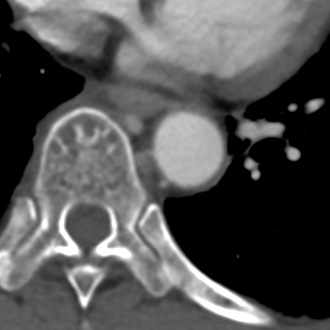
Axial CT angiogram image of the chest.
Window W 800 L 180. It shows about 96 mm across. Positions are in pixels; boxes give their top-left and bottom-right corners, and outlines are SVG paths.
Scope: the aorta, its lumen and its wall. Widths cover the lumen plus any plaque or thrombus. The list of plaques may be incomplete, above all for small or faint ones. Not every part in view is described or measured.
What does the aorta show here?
[{"segment": "descending aorta", "location": "outline M172 115L201 117L219 138L217 168L194 185L172 180L156 157V133Z", "finding": "no aneurysm, dissection or stenosis", "size": "21 x 19 mm"}]